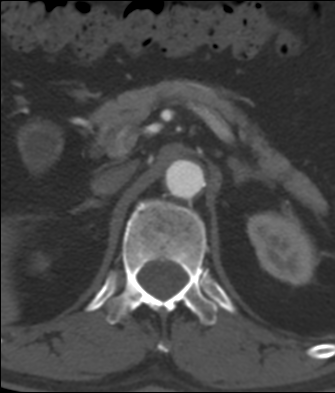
Axial CT angiography image of the aorta.
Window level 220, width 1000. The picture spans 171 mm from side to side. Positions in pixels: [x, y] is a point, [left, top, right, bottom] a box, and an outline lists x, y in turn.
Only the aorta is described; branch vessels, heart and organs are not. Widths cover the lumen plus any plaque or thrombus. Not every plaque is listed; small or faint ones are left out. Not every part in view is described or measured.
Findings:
Aorta [165, 159, 207, 201]: not aneurysmal, dissected or narrowed, diameter about 22 mm. Patent lumen: [183, 178], near 420 HU.
Conclusion:
No aneurysm, dissection or stenosis here.